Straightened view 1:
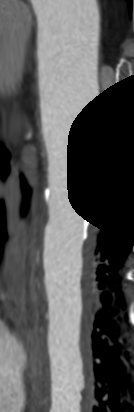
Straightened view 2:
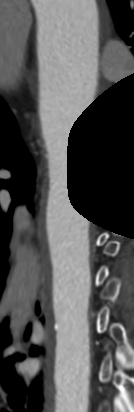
Straightened (curved planar) CT angiogram reformats of the aorta in two planes at right angles.
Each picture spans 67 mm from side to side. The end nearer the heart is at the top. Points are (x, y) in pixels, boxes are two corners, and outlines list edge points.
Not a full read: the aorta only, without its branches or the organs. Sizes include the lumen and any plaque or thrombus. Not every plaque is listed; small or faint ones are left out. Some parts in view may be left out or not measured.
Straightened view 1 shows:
Aorta from the ascending part to the descending thoracic part (31, 0)-(102, 411): single lumen, without aneurysm or stenosis, greatest width here about 30 mm. Patent lumen: (67, 45). Non-calcified plaque or thrombus: outline (42, 145) (45, 146) (47, 158) (47, 185) (43, 188) (41, 187); outline (40, 198) (43, 198) (48, 206) (49, 217) (44, 228) (40, 225); outline (91, 226) (96, 232) (91, 260) (94, 263) (91, 272) (94, 301) (88, 314) (85, 340) (91, 366) (88, 386) (91, 411) (81, 411) (80, 392) (85, 384) (79, 348) (81, 253). Calcified plaque: (47, 192); (86, 223).
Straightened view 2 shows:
Aorta from the ascending part to the descending thoracic part (30, 0)-(100, 411): no aneurysm, dissection or stenosis, up to about 31 mm wide on this picture. Non-calcified plaque or thrombus: (44, 175); (47, 308).
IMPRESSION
No aneurysm, dissection or stenosis here. Atherosclerosis, with calcified and non-calcified wall material.